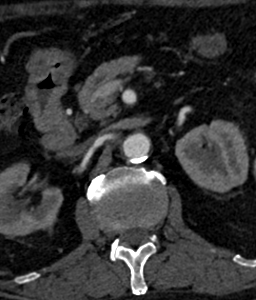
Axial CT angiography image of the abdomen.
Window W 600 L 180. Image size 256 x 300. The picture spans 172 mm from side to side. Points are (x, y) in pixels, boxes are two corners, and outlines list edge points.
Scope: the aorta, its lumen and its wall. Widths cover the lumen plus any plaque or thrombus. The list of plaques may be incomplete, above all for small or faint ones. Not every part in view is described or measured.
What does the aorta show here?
[{"segment": "abdominal aorta", "location": "(124, 134)-(148, 163)", "finding": "no aneurysm, dissection or stenosis", "size": "measuring 20 by 17 mm", "lumen": "(136, 146), about 280 HU", "wall calcification": "(142, 159), along the posterior wall"}]